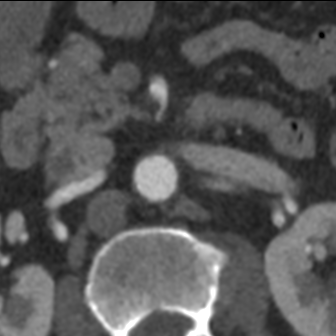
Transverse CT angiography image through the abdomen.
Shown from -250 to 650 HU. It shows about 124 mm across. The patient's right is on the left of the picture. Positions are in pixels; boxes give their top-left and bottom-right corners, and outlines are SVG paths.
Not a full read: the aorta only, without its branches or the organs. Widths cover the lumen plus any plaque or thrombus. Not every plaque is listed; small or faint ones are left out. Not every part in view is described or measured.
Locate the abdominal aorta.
x1=135 y1=154 x2=177 y2=200.
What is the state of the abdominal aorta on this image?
No aneurysm, dissection or stenosis.
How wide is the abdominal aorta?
Diameter about 17 mm.
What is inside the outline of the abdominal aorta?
Patent lumen: near 400 HU.